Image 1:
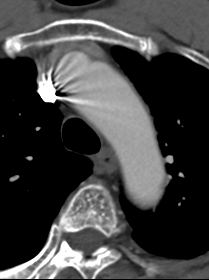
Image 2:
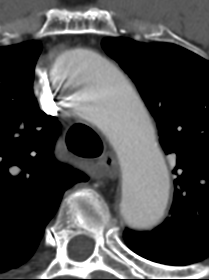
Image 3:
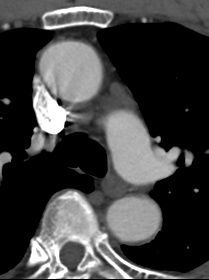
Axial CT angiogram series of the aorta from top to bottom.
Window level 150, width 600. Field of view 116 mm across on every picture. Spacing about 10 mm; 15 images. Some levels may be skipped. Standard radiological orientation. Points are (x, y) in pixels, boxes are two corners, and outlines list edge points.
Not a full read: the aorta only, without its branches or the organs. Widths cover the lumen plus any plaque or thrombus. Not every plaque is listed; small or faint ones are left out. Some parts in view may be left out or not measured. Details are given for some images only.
Image 1. Aortic arch outline (73, 52) (83, 53) (90, 61) (103, 62) (109, 67) (129, 86) (147, 115) (163, 169) (159, 193) (153, 200) (139, 199) (130, 191) (124, 168) (112, 143) (103, 131) (69, 99) (56, 82) (58, 64) (67, 53): no aneurysm, dissection or stenosis, seen along its length, about 28 mm in width.
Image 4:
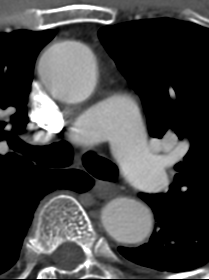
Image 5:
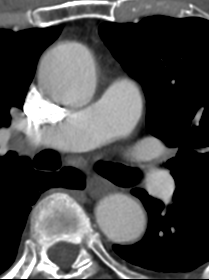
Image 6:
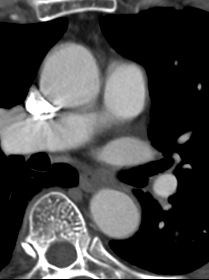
Image 6. Ascending aorta outline (67, 46) (82, 47) (94, 59) (99, 89) (87, 103) (63, 106) (40, 88) (46, 59) (52, 53): not aneurysmal, dissected or narrowed, about 33 mm across. Descending aorta outline (102, 189) (123, 193) (134, 204) (137, 212) (137, 222) (132, 231) (125, 235) (110, 235) (98, 226) (91, 212) (91, 202) (93, 197): single lumen, without aneurysm or stenosis, 29 x 23 mm.
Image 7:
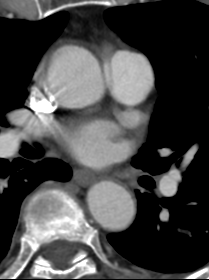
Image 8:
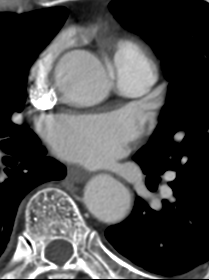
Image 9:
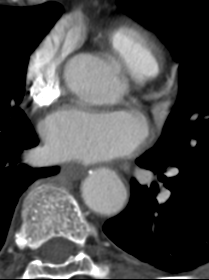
Image 7. Proximal ascending aorta outline (67, 52) (81, 52) (90, 56) (97, 62) (100, 69) (103, 83) (102, 93) (89, 104) (64, 107) (44, 90) (44, 82) (48, 78) (49, 68) (56, 55): single lumen, without aneurysm or stenosis, diameter about 32 mm. Descending aorta outline (101, 182) (115, 183) (123, 188) (132, 200) (134, 212) (123, 227) (104, 227) (95, 219) (90, 210) (90, 189): not aneurysmal, dissected or narrowed, 28 x 23 mm.
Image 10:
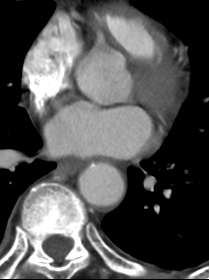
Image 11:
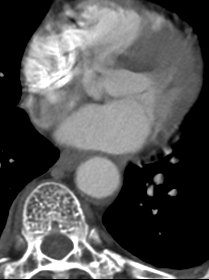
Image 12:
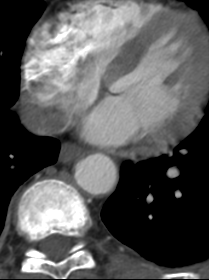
Image 12. Descending aorta outline (93, 154) (103, 154) (114, 165) (115, 178) (107, 191) (91, 193) (78, 184) (75, 167): no aneurysm, dissection or stenosis, 22 x 22 mm.
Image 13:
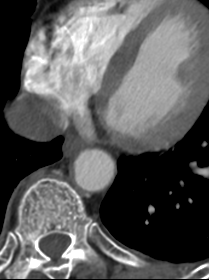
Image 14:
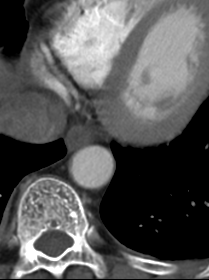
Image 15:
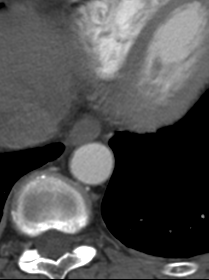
Image 13. Descending aorta outline (93, 149) (103, 152) (113, 162) (113, 169) (112, 176) (102, 187) (96, 190) (88, 190) (80, 186) (75, 178) (75, 161) (83, 152): no aneurysm, dissection or stenosis, diameter about 22 mm.
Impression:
No aneurysm, dissection or stenosis on these images. Atherosclerosis, with calcified plaque and non-calcified plaque or thrombus.